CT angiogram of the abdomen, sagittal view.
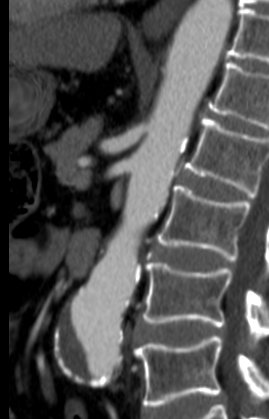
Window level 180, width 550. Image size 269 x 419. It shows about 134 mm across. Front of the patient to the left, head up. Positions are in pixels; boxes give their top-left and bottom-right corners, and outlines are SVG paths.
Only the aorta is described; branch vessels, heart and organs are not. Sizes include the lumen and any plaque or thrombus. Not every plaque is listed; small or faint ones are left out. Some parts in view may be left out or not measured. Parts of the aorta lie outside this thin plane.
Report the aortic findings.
Aorta from the descending thoracic part to the abdominal part: outline M192 0L232 1L219 65L192 109L187 145L179 149L159 213L153 222H121L129 159L149 135L146 127L168 77L169 45Z
- finding: single lumen, without aneurysm or stenosis
- size: up to about 23 mm wide on this picture
- non-calcified wall material: outline M192 0H198L192 10L184 15L182 13L189 8Z, about 100 HU
- wall calcification: (x=155, y=215); (x=183, y=146)
Abdominal aorta: outline M121 223H151L145 229L142 272L122 311L124 365L109 384H85L74 380L56 361L54 329L62 319L64 303L78 295L101 259L103 247L117 233L115 225Z
- finding: aneurysmal dilatation
- size: only partly in this plane
- lumen: outline M124 223L145 224L138 232L136 259L132 263L135 284L128 289L124 297L126 306L120 313L117 343L120 361L110 367V372L97 378L90 372L87 351L72 323L71 309L75 297L89 283L95 267Z, about 270 HU
- non-calcified wall material: (x=74, y=353); (x=141, y=248)
- wall calcification: (x=102, y=380); (x=137, y=277)